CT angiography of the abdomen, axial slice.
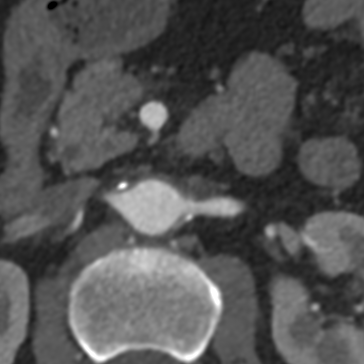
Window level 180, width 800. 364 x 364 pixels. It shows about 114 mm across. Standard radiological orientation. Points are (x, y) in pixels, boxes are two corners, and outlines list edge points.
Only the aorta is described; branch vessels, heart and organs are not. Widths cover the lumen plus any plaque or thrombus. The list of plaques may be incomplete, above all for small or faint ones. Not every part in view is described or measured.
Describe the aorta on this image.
Abdominal aorta outline (141, 181) (160, 181) (175, 190) (186, 201) (186, 216) (160, 234) (136, 229) (117, 208) (117, 188) (122, 183) (137, 185): single lumen, without aneurysm or stenosis, about 16 mm wide, cut at a slant. Wall calcification: (122, 185), along the right anterior wall.